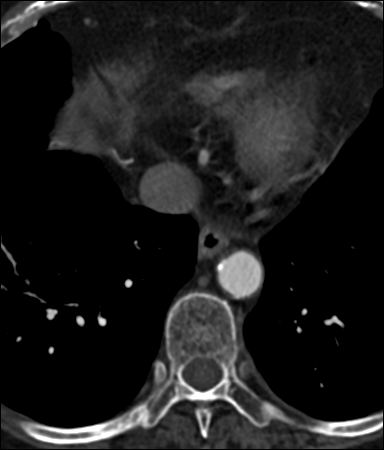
Axial CT angiography image of the chest.
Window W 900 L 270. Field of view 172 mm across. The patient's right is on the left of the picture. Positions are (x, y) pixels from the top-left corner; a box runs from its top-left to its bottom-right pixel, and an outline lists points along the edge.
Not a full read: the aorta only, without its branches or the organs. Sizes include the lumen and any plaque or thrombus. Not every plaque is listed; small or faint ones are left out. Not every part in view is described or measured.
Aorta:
Descending aorta (215, 248)-(264, 297): single lumen, without aneurysm or stenosis, measuring 23 by 21 mm. Contrast-filled lumen: outline (240, 251) (252, 255) (260, 264) (261, 280) (248, 296) (234, 297) (222, 287) (219, 273) (224, 268) (225, 258). Calcified plaque: (220, 266), on the right side.
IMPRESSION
No aneurysm, dissection or stenosis here. Atherosclerosis, with aortic wall calcification.